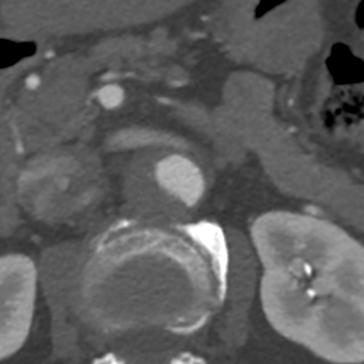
Transverse CT angiography image through the abdomen.
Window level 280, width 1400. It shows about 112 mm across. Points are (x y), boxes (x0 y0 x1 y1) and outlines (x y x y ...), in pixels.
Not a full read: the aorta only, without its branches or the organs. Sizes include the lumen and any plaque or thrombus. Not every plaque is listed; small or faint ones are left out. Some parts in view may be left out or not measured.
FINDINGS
Abdominal aorta (124 154 209 212): dissection, 27 x 18 mm. True lumen: outline (170 154 189 158 205 180 203 194 187 207 167 194 154 177 156 162), on the left side, near 540 HU. False lumen: (144 193), along the right wall, near 80 HU.
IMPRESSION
Dissection of the abdominal aorta.